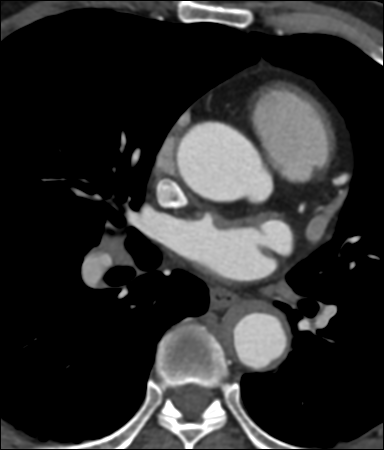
Axial CT angiogram image of the chest.
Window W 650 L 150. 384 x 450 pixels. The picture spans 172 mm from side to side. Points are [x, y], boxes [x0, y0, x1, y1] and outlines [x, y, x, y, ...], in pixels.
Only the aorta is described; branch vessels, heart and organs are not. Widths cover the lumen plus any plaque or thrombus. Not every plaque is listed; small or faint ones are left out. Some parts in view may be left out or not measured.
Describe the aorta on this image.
Ascending aorta outline [203, 123, 221, 123, 228, 126, 252, 145, 270, 175, 270, 191, 263, 200, 251, 200, 246, 197, 213, 200, 194, 191, 186, 183, 177, 165, 177, 152, 185, 135, 196, 125]: single lumen, without aneurysm or stenosis, short axis about 32 mm (oblique cut).
Descending thoracic aorta outline [242, 300, 264, 300, 287, 321, 288, 347, 284, 360, 272, 369, 246, 368, 225, 344, 225, 315]: non-enhancing thickening of the wall, 33 x 29 mm. Lumen: [259, 339], taking 60% of the vessel's area. Wall thickening: [241, 310], on the right anterior side; [275, 362], on the left posterior side.